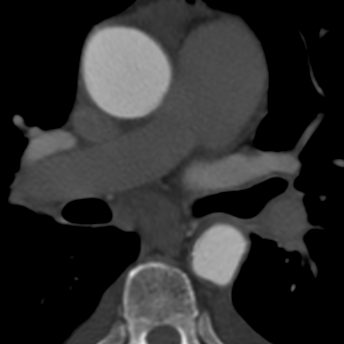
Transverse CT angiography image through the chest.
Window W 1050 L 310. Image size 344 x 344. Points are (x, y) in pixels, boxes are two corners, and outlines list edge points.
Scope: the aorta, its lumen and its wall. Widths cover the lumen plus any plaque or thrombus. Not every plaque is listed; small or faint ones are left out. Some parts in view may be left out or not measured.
Aorta:
Ascending aorta (80, 25)-(171, 118): no dissection or stenosis seen.
Descending thoracic aorta (190, 223)-(247, 286): not aneurysmal, dissected or narrowed.
Conclusion:
No dissection or stenosis here.